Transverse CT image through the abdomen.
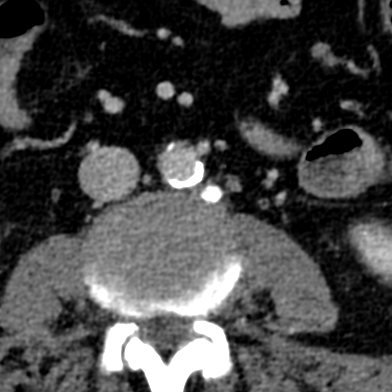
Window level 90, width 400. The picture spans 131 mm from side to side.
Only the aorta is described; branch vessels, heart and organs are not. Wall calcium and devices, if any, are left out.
The image passes through the abdominal aorta.
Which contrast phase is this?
This is a venous-phase CT. Attenuation in the aorta is near 150 HU.
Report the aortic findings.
No significant aortic disease.